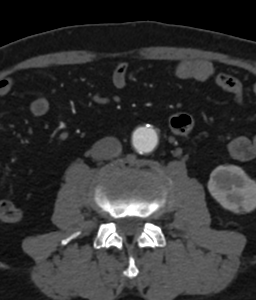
CT angiogram of the abdomen, axial slice.
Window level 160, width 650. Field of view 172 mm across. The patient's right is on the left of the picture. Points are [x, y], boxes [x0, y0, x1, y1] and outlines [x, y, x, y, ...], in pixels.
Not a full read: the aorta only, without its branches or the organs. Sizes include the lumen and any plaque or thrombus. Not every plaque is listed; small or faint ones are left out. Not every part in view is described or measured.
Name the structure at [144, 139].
Lumen of the abdominal aorta.
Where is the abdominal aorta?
[133, 125, 156, 153].
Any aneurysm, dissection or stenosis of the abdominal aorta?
Not aneurysmal, dissected or narrowed.
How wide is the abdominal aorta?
19 x 16 mm.
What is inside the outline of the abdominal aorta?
Lumen: about 300 HU. Calcified plaque: [148, 125], on the anterior side.